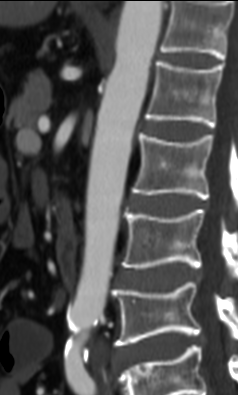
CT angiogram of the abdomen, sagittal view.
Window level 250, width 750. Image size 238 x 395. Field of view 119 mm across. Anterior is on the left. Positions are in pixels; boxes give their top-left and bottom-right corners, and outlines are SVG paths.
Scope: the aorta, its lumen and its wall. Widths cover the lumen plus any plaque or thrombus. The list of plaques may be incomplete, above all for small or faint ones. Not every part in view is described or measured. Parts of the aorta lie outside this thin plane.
Findings:
Aorta from the diaphragm to the abdominal part outline M124 1H163L162 21L127 161L106 300L102 316L88 333L84 344L90 346L85 351L67 341L71 331L65 314L76 294L82 271L89 161L103 96L99 86L115 62V36Z: not aneurysmal, dissected or narrowed, greatest width here about 21 mm. Calcified plaque: (x=72, y=326); (x=86, y=351); (x=95, y=322).
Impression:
No aneurysm, dissection or stenosis here. Atherosclerosis, with aortic wall calcification.